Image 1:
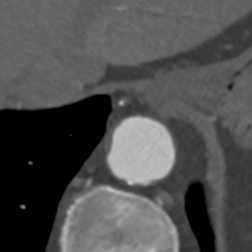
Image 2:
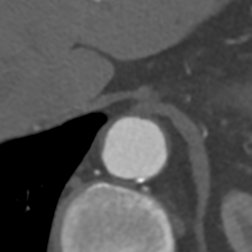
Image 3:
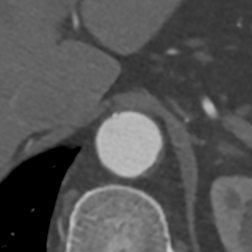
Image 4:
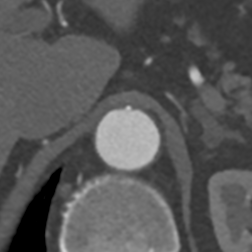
Consecutive axial CT angiography images running from head to feet.
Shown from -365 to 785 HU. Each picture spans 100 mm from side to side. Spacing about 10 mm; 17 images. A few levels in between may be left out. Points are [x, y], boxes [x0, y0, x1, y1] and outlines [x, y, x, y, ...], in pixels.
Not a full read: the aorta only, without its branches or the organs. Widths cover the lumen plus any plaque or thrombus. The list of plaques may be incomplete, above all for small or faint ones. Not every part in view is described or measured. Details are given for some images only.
Image 1. Aorta [106, 118, 172, 182]: not aneurysmal, dissected or narrowed, diameter about 27 mm. Non-calcified plaque or thrombus: [110, 138], on the right side.
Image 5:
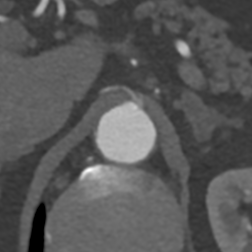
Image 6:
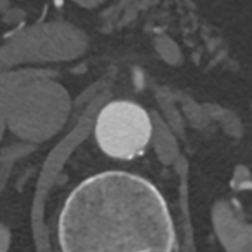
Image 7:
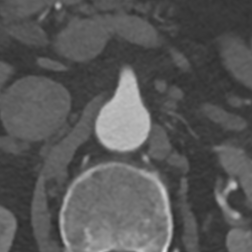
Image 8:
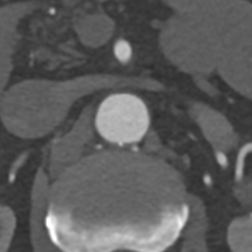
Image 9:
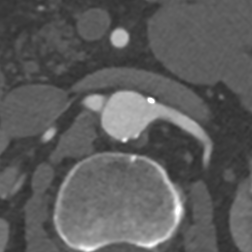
Image 9. Abdominal aorta [102, 92, 155, 140]: no aneurysm, dissection or stenosis, measuring 22 by 19 mm. Calcified plaque: [124, 139], along the posterior wall; [151, 100], along the left anterior wall.
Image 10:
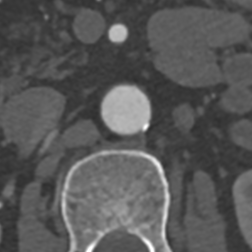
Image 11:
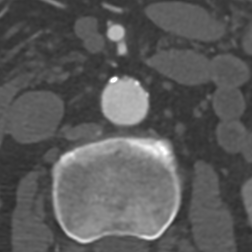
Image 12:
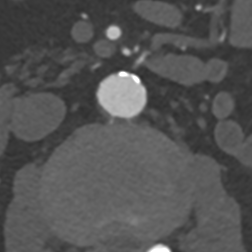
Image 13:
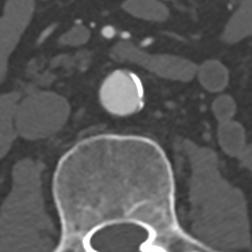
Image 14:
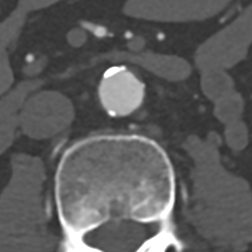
Image 10. Abdominal aorta [102, 87, 149, 132]: single lumen, without aneurysm or stenosis, about 19 mm across. Calcified plaque: [145, 126], along the left posterior wall.
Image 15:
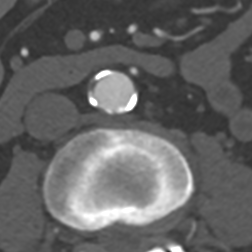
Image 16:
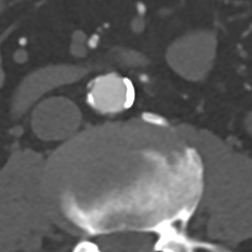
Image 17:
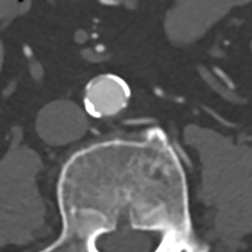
Image 16. Abdominal aorta [87, 75, 137, 110]: no aneurysm, dissection or stenosis, short axis about 14 mm (oblique cut). Patent lumen: [110, 93]. Calcified plaque: [90, 98], on the right side; [130, 93], along the left wall.
Conclusion:
No aneurysm, dissection or stenosis on these images. Atherosclerosis, with calcified and non-calcified wall material.